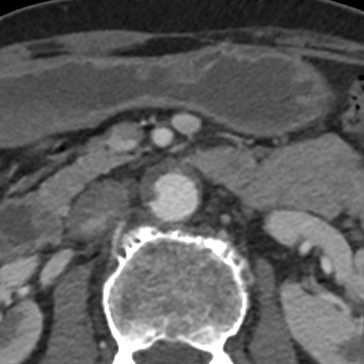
Axial CT angiography image of the abdomen.
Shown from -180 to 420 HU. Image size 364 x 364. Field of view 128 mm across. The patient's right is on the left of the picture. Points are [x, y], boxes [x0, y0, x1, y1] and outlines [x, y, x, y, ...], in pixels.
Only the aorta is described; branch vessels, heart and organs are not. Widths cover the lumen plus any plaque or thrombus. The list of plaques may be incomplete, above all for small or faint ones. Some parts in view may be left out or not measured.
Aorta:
Abdominal aorta [139, 160, 201, 222]: not aneurysmal, dissected or narrowed, about 22 mm across. Patent lumen: [175, 197], on the left posterior side. Non-calcified plaque or thrombus: [149, 178], on the right anterior side.
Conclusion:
No aneurysm, dissection or stenosis here. Atherosclerosis, with non-calcified plaque or thrombus.